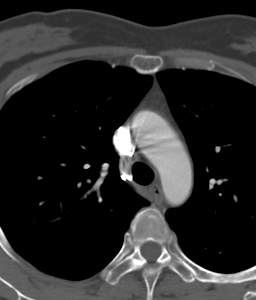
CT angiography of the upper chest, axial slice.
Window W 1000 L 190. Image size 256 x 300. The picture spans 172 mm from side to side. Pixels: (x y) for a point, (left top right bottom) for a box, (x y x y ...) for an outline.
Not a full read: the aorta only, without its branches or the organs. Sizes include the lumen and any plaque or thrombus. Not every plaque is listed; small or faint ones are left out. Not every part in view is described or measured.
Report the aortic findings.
Aortic arch outline (141 111 160 111 164 113 172 120 178 131 182 147 188 158 191 174 188 193 179 203 172 203 167 199 163 191 162 181 157 168 131 143 129 125 133 117): not aneurysmal, dissected or narrowed, seen along its length, about 29 mm in width. Patent lumen: about 380 HU.